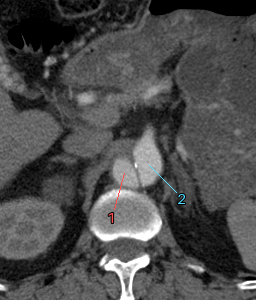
Transverse CT angiography image through the aorta.
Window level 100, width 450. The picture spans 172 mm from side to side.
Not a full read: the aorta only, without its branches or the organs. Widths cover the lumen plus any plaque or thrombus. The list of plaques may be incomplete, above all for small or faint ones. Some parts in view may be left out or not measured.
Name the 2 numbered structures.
1. False lumen of the aorta.
2. True lumen of the aorta.
Dissection of the aorta. Aortic wall calcification.